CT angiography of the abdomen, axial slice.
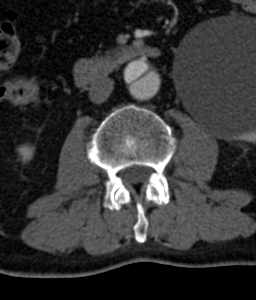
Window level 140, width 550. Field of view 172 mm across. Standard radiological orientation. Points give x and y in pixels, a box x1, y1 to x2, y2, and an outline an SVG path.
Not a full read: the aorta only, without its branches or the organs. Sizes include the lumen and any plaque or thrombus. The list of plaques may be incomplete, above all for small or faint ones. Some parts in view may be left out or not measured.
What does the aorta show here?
Abdominal aorta: x1=125 y1=60 x2=158 y2=97
- finding: dissection, with two lumens
- size: measuring 27 by 20 mm
- true lumen: (x=133, y=71), on the right anterior side, about 210 HU
- false lumen: (x=146, y=87), along the left posterior wall, about 170 HU